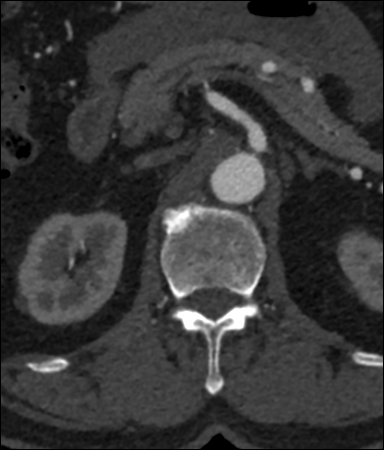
Axial CT angiogram image of the aorta.
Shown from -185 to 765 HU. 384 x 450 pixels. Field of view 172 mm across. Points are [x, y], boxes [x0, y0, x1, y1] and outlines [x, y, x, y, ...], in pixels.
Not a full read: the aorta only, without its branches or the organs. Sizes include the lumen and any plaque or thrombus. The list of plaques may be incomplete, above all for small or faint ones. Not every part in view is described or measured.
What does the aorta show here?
Aorta [212, 153, 263, 201]: single lumen, without aneurysm or stenosis, 25 x 21 mm.